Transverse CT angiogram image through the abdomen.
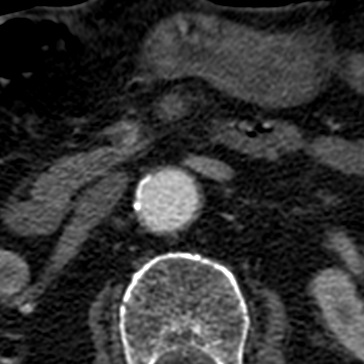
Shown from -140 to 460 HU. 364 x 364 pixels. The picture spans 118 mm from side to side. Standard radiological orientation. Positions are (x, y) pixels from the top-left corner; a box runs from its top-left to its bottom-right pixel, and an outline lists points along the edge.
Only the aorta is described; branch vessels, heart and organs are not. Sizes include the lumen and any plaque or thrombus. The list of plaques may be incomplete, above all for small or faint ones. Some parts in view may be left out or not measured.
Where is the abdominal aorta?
(132, 167)-(199, 234).
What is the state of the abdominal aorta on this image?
Single lumen, without aneurysm or stenosis.
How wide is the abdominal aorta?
Measuring 22 by 22 mm.
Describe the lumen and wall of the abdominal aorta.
Lumen: outline (166, 169) (182, 171) (191, 179) (197, 203) (191, 217) (180, 226) (153, 230) (144, 219) (140, 201) (144, 185). Wall calcification: (137, 206), along the right wall.